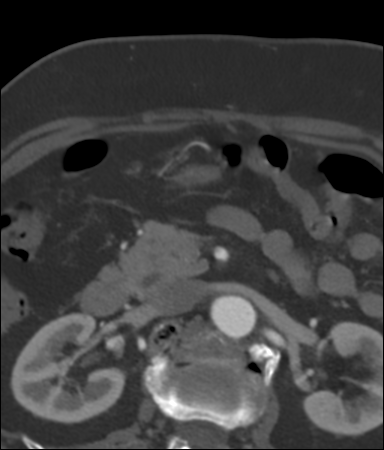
Axial CT angiography image of the abdomen.
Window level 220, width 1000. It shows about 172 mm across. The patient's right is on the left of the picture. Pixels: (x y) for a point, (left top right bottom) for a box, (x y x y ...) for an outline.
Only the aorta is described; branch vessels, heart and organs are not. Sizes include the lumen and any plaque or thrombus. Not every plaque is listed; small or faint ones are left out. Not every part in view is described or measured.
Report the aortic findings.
[{"segment": "abdominal aorta", "location": "(212 294 255 338)", "finding": "no aneurysm, dissection or stenosis", "size": "short axis about 18 mm (oblique cut)"}]